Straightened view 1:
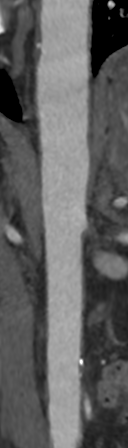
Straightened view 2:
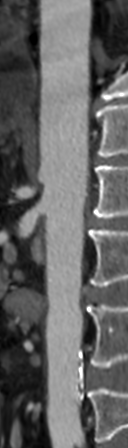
CT angiography: the aorta straightened along its center line, two perpendicular views.
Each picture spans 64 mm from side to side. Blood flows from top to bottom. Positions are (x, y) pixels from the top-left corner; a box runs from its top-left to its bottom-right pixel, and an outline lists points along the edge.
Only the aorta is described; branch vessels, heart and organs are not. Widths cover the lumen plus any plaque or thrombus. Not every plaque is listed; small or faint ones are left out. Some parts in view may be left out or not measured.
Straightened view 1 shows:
Aorta from the descending thoracic part to the abdominal part (36, 0)-(88, 447): not aneurysmal, dissected or narrowed, greatest width here about 25 mm. Non-calcified wall material: (38, 54); (39, 3). Calcified plaque: (81, 361).
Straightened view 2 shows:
Aorta from the descending thoracic part to the abdominal part (39, 0)-(89, 447): not aneurysmal, dissected or narrowed, up to about 24 mm wide on this picture. Calcified plaque: (80, 370).
Impression:
No aneurysm, dissection or stenosis here. Atherosclerosis, with calcified plaque and non-calcified plaque or thrombus.